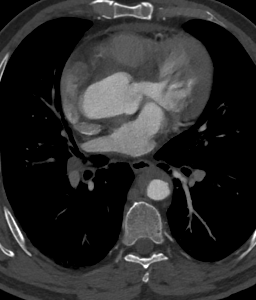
Axial CT angiogram image of the chest.
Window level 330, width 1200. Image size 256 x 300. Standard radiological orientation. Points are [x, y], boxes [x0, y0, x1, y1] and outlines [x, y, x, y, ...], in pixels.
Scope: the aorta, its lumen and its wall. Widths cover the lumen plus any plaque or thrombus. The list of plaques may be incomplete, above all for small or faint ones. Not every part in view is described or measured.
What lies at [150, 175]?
False lumen of the descending aorta.
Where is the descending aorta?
[141, 169, 169, 199].
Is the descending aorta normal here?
Dissection.
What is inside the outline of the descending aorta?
True lumen: [157, 190], on the left posterior side. False lumen: outline [150, 169, 158, 169, 162, 171, 167, 180, 166, 181, 156, 177, 153, 178, 147, 184, 145, 192, 141, 186, 141, 178, 143, 174], on the right anterior side, about 60 HU.